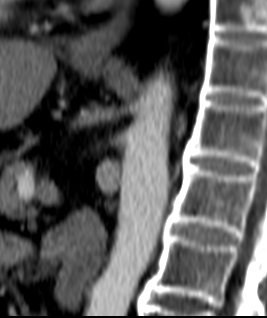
Sagittal CT angiogram reformat of the abdominal aorta.
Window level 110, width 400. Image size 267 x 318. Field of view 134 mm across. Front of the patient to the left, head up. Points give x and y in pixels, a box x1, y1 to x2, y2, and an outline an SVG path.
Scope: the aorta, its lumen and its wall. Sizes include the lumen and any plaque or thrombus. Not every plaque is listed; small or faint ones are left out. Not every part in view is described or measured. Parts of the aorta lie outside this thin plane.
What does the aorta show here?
Abdominal aorta outline M156 80L168 82L170 91L166 128L168 185L159 231L148 261L132 290L125 314L87 315L92 301L93 288L109 266L120 226V180L125 159V133L138 119V113L130 108L140 101Z: not aneurysmal, dissected or narrowed, greatest width here about 24 mm.